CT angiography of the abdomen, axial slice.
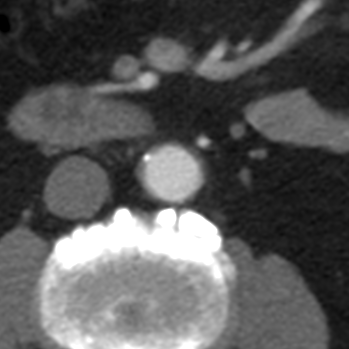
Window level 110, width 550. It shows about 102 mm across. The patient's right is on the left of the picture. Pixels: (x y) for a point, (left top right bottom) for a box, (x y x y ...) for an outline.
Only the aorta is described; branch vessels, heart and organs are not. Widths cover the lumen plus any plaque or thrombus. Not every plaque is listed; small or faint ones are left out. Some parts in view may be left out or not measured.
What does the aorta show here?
[{"segment": "abdominal aorta", "location": "(145 146 199 200)", "finding": "no aneurysm, dissection or stenosis", "size": "measuring 17 by 16 mm", "lumen": "near 250 HU", "calcified plaque": "(147 157), along the right anterior wall"}]